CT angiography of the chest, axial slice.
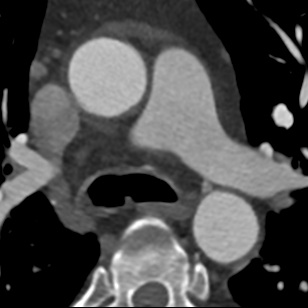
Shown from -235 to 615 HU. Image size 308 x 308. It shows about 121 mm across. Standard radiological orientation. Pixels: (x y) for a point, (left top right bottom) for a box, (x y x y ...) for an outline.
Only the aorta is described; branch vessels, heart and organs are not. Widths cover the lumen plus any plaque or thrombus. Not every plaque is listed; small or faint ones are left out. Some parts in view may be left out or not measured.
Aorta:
Ascending aorta (68 37 146 116): single lumen, without aneurysm or stenosis, measuring 32 by 31 mm. Lumen: near 370 HU.
Descending aorta (193 190 258 263): no aneurysm, dissection or stenosis, diameter about 27 mm. Lumen: near 340 HU.
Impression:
No aneurysm, dissection or stenosis here.